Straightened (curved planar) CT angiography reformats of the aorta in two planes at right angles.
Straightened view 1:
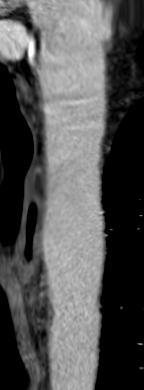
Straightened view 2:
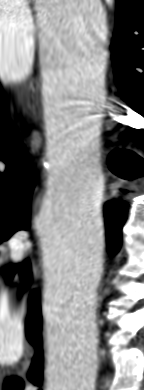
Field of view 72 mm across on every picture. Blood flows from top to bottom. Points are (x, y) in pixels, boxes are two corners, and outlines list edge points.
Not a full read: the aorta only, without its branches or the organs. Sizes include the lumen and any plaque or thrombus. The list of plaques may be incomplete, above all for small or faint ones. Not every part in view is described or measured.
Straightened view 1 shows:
Aorta from the ascending part to the descending thoracic part (28, 0)-(110, 389): single lumen, without dissection or stenosis; this cut does not show the true width, up to about 32 mm wide on this picture. Non-calcified wall material: outline (49, 300) (52, 302) (54, 312) (50, 338) (47, 337) (46, 330); (49, 361).
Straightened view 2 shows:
Aorta from the ascending part to the descending thoracic part (35, 0)-(107, 389): single lumen, without dissection or stenosis; this cut does not show the true width, up to about 33 mm wide on this picture. Calcified plaque: (46, 165).
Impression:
No dissection or stenosis here. Atherosclerosis, with calcified plaque and non-calcified plaque or thrombus.